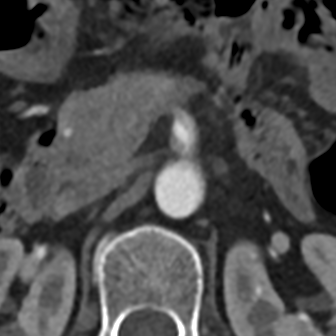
Axial CT angiogram image of the abdomen.
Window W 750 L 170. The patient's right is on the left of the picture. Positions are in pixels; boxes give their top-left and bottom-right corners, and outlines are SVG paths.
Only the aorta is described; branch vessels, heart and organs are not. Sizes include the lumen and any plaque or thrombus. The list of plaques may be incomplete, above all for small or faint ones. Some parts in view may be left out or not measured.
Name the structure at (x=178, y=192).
Lumen of the abdominal aorta.
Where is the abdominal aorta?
Outline M173 167L189 169L198 184L194 207L187 214L178 216L169 214L160 205L156 190L160 176Z.
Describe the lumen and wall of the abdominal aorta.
Lumen: near 380 HU.
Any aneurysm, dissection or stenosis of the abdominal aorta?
No aneurysm, dissection or stenosis.